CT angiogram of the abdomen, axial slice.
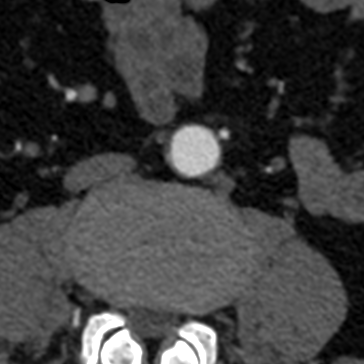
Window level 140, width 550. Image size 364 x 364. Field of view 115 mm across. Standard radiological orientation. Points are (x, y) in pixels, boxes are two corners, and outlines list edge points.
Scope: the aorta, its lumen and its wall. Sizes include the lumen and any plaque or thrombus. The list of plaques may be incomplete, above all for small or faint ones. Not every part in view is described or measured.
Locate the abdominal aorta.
(165, 127)-(217, 175).
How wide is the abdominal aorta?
About 16 mm across.
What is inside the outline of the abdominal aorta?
Contrast-filled lumen: near 280 HU.
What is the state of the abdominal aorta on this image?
No aneurysm, dissection or stenosis.